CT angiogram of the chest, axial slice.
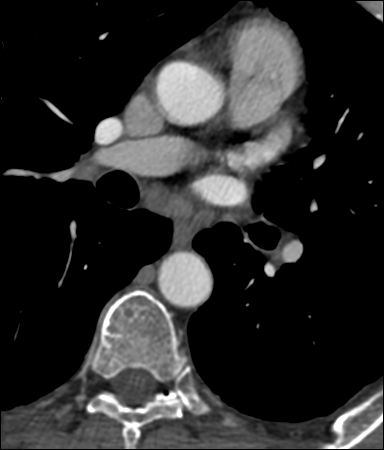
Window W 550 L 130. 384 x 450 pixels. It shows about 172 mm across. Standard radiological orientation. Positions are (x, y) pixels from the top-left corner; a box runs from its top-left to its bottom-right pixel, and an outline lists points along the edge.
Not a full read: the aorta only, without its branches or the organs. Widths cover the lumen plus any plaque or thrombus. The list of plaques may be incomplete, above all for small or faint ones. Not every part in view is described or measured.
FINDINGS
Proximal ascending aorta outline (171, 63) (189, 63) (197, 66) (219, 85) (221, 104) (208, 117) (191, 123) (172, 120) (159, 102) (159, 75): no aneurysm, dissection or stenosis, 30 x 26 mm. Contrast-filled lumen: about 290 HU.
Descending aorta outline (175, 254) (194, 255) (203, 264) (209, 276) (209, 291) (203, 299) (192, 305) (175, 303) (162, 291) (162, 266): no aneurysm, dissection or stenosis, diameter about 23 mm. Contrast-filled lumen: near 270 HU.
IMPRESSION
No aneurysm, dissection or stenosis here.